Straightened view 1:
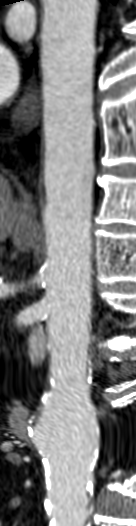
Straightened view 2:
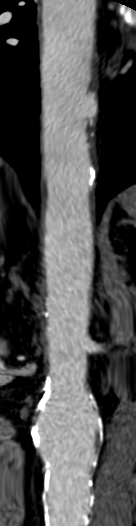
Straightened (curved planar) CT angiography reformats of the aorta in two planes at right angles.
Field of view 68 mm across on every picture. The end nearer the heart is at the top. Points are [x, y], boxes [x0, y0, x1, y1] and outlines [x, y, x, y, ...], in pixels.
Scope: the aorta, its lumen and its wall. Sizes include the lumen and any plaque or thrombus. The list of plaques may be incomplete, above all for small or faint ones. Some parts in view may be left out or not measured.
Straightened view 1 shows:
Aorta from the descending thoracic part to the abdominal part: [39, 0, 95, 371]
- finding: no aneurysm, dissection or stenosis
- size: up to about 25 mm wide on this picture
- wall calcification: [42, 269]; [43, 284]; [45, 316]
Abdominal aorta: [26, 368, 98, 525]
- finding: aneurysm
- size: up to about 32 mm wide on this picture
- non-calcified plaque or thrombus: [38, 417]
- wall calcification: [30, 430]; [45, 461]; [52, 523]; [89, 380]; [89, 486]; [96, 453]
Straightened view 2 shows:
Aorta from the descending thoracic part to the abdominal part: [40, 0, 96, 371]
- finding: no aneurysm, dissection or stenosis
- size: greatest width here about 26 mm
- non-calcified plaque or thrombus: [89, 140]; [92, 78]
- wall calcification: [47, 314]; [92, 173]
Abdominal aorta: [30, 369, 102, 525]
- finding: aneurysmal
- size: greatest width here about 34 mm
- non-calcified plaque or thrombus: [96, 443]
- wall calcification: [35, 436]; [47, 476]; [99, 421]
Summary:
Aneurysm of the abdominal aorta. Calcified plaque and non-calcified plaque or thrombus.